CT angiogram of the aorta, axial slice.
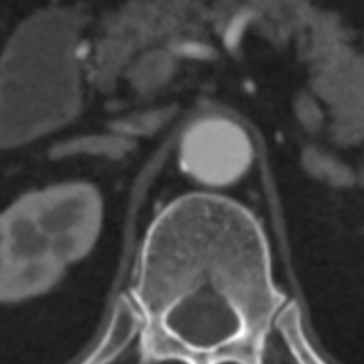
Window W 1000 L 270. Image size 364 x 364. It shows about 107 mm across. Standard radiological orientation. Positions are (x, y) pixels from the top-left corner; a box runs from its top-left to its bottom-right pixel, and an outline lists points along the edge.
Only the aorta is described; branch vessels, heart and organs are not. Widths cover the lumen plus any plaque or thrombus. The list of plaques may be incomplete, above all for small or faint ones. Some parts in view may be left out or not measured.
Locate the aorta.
(180, 118)-(249, 183).
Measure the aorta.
Diameter about 20 mm.
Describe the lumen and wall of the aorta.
Patent lumen: near 390 HU. Wall calcification: (184, 165), along the right posterior wall.
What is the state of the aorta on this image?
Not aneurysmal, dissected or narrowed.